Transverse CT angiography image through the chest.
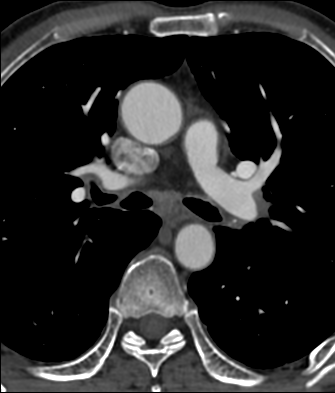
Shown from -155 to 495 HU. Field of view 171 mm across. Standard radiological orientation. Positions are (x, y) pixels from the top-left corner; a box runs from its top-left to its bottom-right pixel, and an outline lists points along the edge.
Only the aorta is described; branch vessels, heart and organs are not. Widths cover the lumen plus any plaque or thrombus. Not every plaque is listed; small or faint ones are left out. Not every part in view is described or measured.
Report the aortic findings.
Proximal ascending aorta outline (145, 83) (158, 84) (167, 89) (180, 108) (180, 123) (177, 130) (161, 142) (144, 142) (136, 138) (123, 119) (122, 105) (128, 92): not aneurysmal, dissected or narrowed, measuring 32 by 29 mm.
Descending aorta outline (190, 225) (199, 225) (210, 236) (210, 257) (201, 266) (185, 265) (177, 254) (178, 235): single lumen, without aneurysm or stenosis, measuring 22 by 18 mm. Contrast-filled lumen: near 270 HU.